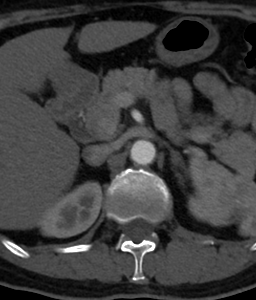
Axial CT angiography image of the abdomen.
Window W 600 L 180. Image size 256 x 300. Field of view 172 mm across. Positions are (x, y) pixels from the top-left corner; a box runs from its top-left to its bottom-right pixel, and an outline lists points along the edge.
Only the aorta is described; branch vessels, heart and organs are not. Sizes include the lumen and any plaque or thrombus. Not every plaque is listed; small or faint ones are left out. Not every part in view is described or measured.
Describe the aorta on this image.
Abdominal aorta (132, 141)-(153, 162): single lumen, without aneurysm or stenosis, measuring 15 by 15 mm.